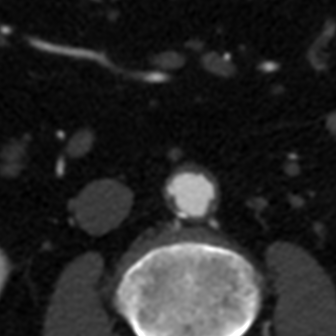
Axial CT angiogram image of the abdomen.
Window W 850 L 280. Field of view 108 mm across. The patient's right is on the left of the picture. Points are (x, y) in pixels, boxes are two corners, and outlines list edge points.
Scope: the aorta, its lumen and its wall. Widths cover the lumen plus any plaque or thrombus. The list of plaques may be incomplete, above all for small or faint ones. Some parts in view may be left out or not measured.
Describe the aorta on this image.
Abdominal aorta (172, 175)-(211, 215): not aneurysmal, dissected or narrowed, diameter about 13 mm.